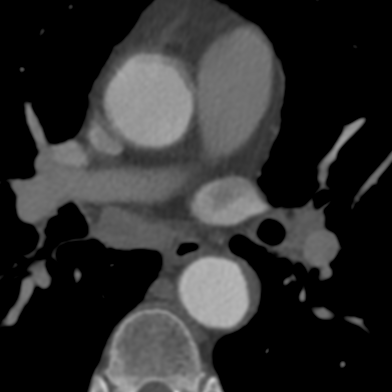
Transverse CT angiogram image through the chest.
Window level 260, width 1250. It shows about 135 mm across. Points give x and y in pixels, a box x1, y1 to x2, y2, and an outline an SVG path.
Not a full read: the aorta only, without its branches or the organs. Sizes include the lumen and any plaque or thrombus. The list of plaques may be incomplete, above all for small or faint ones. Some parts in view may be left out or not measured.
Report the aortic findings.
Proximal ascending aorta x1=106 y1=54 x2=191 y2=147: no aneurysm, dissection or stenosis, diameter about 31 mm. Lumen: near 380 HU.
Descending aorta x1=182 y1=259 x2=245 y2=325: no aneurysm, dissection or stenosis, about 23 mm across. Lumen: about 480 HU.